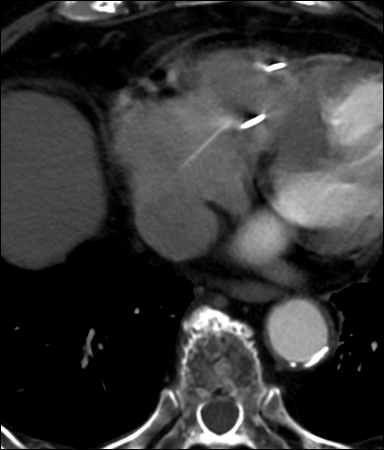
CT angiogram of the chest, axial slice.
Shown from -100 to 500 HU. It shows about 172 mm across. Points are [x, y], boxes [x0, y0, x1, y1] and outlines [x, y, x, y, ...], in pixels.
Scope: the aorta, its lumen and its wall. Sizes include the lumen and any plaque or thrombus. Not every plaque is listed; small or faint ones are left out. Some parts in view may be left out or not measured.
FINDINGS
Descending aorta outline [291, 302, 308, 303, 327, 325, 326, 341, 320, 350, 320, 357, 312, 365, 291, 365, 272, 343, 270, 320, 278, 309]: single lumen, without aneurysm or stenosis, 29 x 25 mm. Calcified plaque: [293, 364], along the posterior wall; [316, 358], on the left posterior side.
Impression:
No aneurysm, dissection or stenosis here. Atherosclerosis, with calcified plaque.